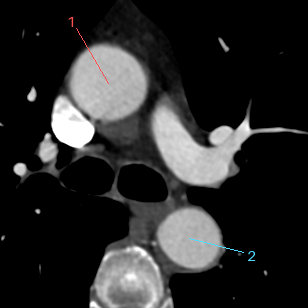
CT angiography of the chest, axial slice.
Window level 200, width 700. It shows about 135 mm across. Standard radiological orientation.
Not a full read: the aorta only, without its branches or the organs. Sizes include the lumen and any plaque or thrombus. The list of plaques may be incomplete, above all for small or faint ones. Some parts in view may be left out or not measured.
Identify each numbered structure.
1. Lumen of the ascending aorta.
2. Lumen of the descending thoracic aorta.
No aneurysm, dissection or stenosis here.